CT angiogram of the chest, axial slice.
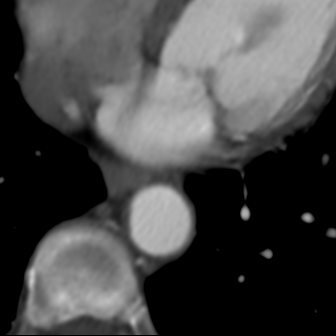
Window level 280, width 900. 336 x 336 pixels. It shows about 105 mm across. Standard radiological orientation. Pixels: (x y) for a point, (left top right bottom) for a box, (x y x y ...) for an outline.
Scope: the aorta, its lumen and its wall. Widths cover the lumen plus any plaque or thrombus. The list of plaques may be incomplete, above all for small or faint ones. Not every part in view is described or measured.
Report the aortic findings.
Descending thoracic aorta (124 186 189 253): not aneurysmal, dissected or narrowed, diameter about 21 mm. Lumen: about 460 HU.